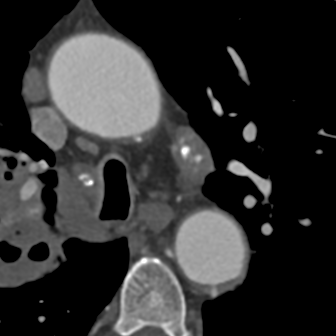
Axial CT angiogram image of the chest.
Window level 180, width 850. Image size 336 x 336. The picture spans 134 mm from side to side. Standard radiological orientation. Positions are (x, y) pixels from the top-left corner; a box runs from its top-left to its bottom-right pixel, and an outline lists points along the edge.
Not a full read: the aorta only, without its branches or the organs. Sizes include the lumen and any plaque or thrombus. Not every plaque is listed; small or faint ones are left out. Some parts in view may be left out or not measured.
FINDINGS
Ascending aorta (49, 34)-(158, 136): borderline in width, below aneurysm size; no dissection or stenosis, short axis about 37 mm (oblique cut). Lumen: about 320 HU.
Descending aorta (178, 212)-(244, 288): no aneurysm, dissection or stenosis, diameter about 29 mm. Lumen: near 290 HU. Non-calcified wall material: (230, 281), on the posterior side.
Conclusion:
Borderline calibre of the ascending aorta. Atherosclerosis, with non-calcified plaque or thrombus.